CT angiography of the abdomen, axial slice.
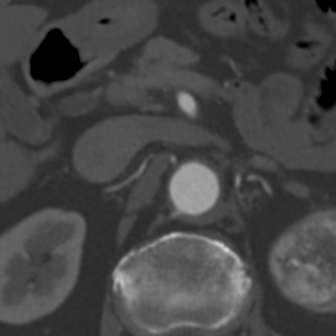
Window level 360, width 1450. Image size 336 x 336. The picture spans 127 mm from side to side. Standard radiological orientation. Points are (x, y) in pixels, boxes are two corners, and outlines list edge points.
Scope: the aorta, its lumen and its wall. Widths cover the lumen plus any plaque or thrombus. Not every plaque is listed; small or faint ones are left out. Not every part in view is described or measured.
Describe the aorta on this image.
Abdominal aorta: (168, 161)-(218, 215)
- finding: not aneurysmal, dissected or narrowed
- size: about 20 mm across